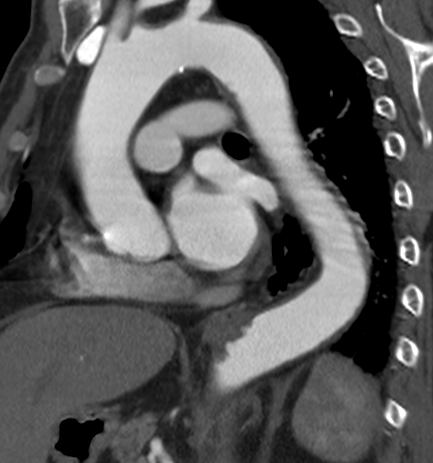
CT angiogram, oblique sagittal view along the aortic arch.
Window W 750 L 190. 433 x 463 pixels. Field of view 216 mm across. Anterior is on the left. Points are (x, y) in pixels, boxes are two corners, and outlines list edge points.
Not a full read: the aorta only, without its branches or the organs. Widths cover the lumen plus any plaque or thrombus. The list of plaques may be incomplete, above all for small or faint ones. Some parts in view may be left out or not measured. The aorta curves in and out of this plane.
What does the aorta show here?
Aorta from the ascending part to the descending thoracic part (74, 0)-(370, 392): mild dilatation in the descending part. Non-calcified wall material: (223, 88); (231, 336); (315, 168). Wall calcification: (181, 69).